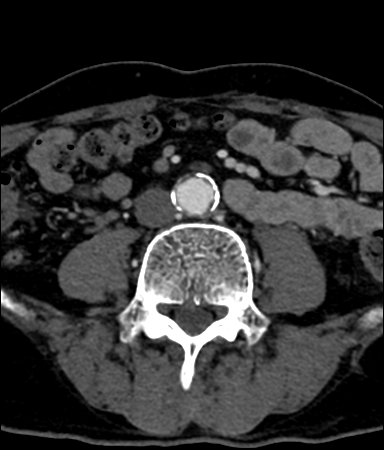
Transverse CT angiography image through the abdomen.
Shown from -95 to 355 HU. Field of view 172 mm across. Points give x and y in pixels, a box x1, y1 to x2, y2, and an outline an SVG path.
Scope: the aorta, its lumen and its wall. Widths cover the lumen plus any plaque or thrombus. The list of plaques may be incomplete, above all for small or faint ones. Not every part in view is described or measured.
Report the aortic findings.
Abdominal aorta x1=171 y1=173 x2=216 y2=218: not aneurysmal, dissected or narrowed, 22 x 20 mm. Patent lumen: outline M198 176H202L203 180L210 184L212 194L207 211L201 215H192L176 206L175 187L191 177Z. Wall calcification: (x=173, y=196), on the right side; (x=178, y=208), on the right posterior side; (x=216, y=196), along the left wall.